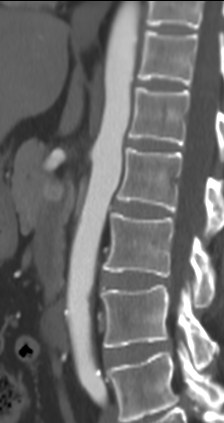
Sagittal CT angiography reformat of the abdominal aorta.
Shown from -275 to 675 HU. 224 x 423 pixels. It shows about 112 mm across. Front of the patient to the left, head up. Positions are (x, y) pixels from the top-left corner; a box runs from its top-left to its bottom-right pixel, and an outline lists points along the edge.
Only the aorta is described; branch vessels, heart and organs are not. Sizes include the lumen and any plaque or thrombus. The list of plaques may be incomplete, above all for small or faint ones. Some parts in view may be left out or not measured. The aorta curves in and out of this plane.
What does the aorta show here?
Aorta from the diaphragm to the abdominal part outline (126, 1) (135, 1) (137, 5) (130, 112) (122, 136) (120, 178) (109, 200) (93, 277) (93, 347) (102, 370) (100, 377) (105, 391) (89, 392) (79, 378) (70, 320) (66, 314) (68, 271) (91, 176) (91, 150) (103, 119) (108, 43) (115, 18): single lumen, without aneurysm or stenosis, only partly in this plane. Non-calcified plaque or thrombus: (91, 299). Wall calcification: (98, 373).